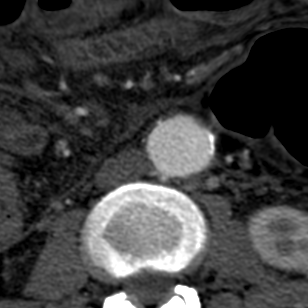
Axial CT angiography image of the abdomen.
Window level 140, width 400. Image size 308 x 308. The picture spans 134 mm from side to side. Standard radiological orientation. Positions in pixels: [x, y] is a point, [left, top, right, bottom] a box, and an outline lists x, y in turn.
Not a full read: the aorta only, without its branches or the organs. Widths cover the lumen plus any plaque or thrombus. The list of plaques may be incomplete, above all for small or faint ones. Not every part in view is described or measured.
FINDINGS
Abdominal aorta [147, 109, 214, 176]: aneurysmal dilatation, 30 x 30 mm. Non-calcified wall material: [199, 119], on the anterior side. Calcified plaque: [211, 138], along the left wall.
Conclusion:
Aneurysm of the abdominal aorta. Calcified plaque and non-calcified plaque or thrombus.